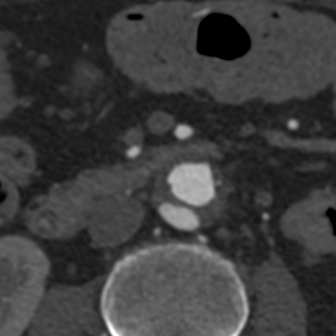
CT angiogram of the abdomen, axial slice.
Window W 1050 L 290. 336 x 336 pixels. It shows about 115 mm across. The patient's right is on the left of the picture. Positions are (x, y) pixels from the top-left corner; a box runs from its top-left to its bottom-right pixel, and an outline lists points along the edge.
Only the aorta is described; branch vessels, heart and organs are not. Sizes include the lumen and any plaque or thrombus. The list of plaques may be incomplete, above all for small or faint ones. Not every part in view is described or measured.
Findings:
Abdominal aorta (156, 161)-(223, 228): dissection, with two lumens, about 24 mm across. True lumen: (190, 182), on the anterior side. False lumen: outline (157, 196) (172, 204) (218, 208) (219, 213) (204, 226) (177, 228) (160, 215), along the posterior wall, near 410 HU. Non-calcified plaque or thrombus: outline (163, 174) (167, 175) (176, 203) (156, 192), on the right side; outline (219, 186) (223, 187) (223, 203) (220, 207) (209, 207), on the left side.
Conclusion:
Dissection of the abdominal aorta.